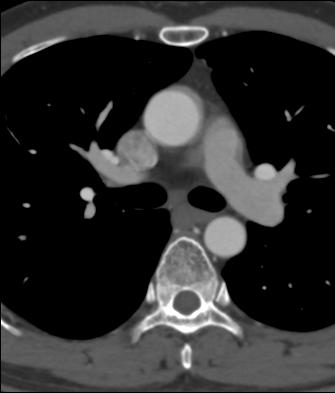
Axial CT angiogram image of the chest.
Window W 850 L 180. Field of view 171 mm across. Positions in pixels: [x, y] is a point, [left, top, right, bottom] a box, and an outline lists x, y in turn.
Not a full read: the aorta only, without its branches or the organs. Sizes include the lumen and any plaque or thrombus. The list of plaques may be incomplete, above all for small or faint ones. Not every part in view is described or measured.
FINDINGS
Ascending aorta [144, 90, 199, 144]: not aneurysmal, dissected or narrowed, measuring 30 by 28 mm. Lumen: near 330 HU.
Descending thoracic aorta [204, 217, 244, 256]: unremarkable, about 21 mm across.
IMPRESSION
No aneurysm, dissection or stenosis here.